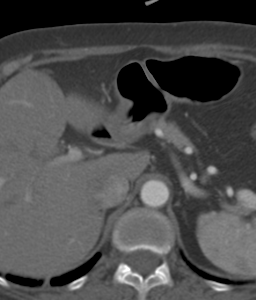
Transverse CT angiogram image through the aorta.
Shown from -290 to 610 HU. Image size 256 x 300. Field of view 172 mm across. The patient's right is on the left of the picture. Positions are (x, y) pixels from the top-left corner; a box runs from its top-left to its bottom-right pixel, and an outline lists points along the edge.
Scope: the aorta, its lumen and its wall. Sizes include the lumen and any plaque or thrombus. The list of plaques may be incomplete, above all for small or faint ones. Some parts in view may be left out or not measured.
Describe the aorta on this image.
Aorta (141, 180)-(168, 206): not aneurysmal, dissected or narrowed, 19 x 18 mm. Lumen: near 320 HU.